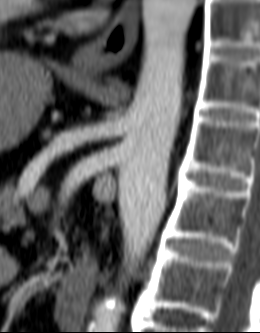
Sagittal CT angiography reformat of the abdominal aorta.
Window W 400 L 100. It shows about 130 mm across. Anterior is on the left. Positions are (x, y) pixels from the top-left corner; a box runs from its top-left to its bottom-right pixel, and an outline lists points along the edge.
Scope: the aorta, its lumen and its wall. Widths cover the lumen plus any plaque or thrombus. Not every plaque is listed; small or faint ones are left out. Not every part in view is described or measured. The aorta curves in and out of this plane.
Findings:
Aorta from the descending thoracic part to the abdominal part outline (145, 0) (195, 2) (180, 42) (179, 115) (168, 151) (164, 207) (143, 254) (135, 258) (136, 262) (131, 262) (125, 260) (126, 236) (121, 215) (118, 162) (125, 137) (122, 132) (125, 116) (134, 102) (146, 62): no aneurysm, dissection or stenosis, up to about 26 mm wide on this picture.
Abdominal aorta (87, 296)-(122, 331): not aneurysmal, dissected or narrowed, cut off-center by this plane.
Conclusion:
No aneurysm, dissection or stenosis here.